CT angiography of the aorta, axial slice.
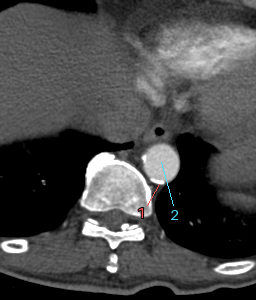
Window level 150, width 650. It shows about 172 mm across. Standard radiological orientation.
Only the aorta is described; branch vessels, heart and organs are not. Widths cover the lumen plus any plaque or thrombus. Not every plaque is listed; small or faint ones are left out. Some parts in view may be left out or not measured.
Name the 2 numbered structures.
1. Wall calcification in the aorta.
2. Patent lumen of the aorta.
No aneurysm, dissection or stenosis here. Aortic wall calcification.